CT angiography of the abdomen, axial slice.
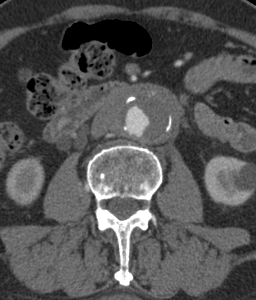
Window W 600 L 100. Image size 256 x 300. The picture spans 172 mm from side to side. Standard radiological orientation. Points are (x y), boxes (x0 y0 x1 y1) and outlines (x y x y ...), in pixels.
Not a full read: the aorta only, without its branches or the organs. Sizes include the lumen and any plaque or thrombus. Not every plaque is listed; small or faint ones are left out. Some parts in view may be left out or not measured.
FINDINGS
Abdominal aorta (122 95 171 141): aneurysmal dilatation, measuring 34 by 32 mm. Patent lumen: outline (135 106 141 110 148 121 139 136 135 133 130 133 126 126 127 113), on the right side, near 240 HU. Non-calcified plaque or thrombus: (155 111), about 40 HU. Calcified plaque: (130 99), on the right anterior side; (168 128), on the left side.
Conclusion:
Aneurysm of the abdominal aorta. Calcified and non-calcified wall material.